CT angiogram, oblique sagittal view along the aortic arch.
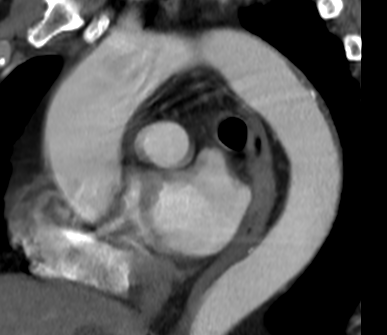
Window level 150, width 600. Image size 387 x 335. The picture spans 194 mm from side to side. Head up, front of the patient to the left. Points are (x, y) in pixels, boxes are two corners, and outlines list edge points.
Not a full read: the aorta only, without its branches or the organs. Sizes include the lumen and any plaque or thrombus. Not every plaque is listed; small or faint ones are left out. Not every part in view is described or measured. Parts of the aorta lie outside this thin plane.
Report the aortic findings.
Aorta from the ascending part to the descending thoracic part outline (113, 30) (174, 36) (195, 47) (216, 30) (248, 35) (308, 78) (338, 135) (343, 174) (334, 219) (307, 262) (223, 334) (190, 334) (208, 291) (254, 252) (285, 212) (291, 160) (269, 120) (198, 57) (159, 82) (127, 119) (117, 150) (116, 189) (62, 194) (46, 154) (50, 106) (64, 81): mild dilatation in the arch, greatest width here about 38 mm. Non-calcified plaque or thrombus: outline (288, 63) (308, 79) (310, 89) (305, 89) (299, 82) (296, 75) (289, 69); outline (317, 98) (329, 115) (331, 121) (329, 124) (335, 128) (334, 132) (337, 135) (335, 139) (341, 148) (341, 160) (338, 159) (327, 123) (317, 107) (315, 101).